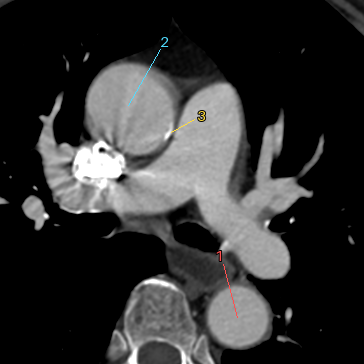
Axial CT angiogram image of the chest.
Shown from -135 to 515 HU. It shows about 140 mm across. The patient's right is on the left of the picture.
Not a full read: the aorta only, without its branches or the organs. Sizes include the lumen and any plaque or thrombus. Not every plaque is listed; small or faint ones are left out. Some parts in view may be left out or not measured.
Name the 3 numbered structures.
1. Patent lumen of the descending thoracic aorta.
2. Patent lumen of the ascending aorta.
3. Wall calcification in the ascending aorta.
No aneurysm, dissection or stenosis here. Atherosclerosis, with calcified plaque and non-calcified plaque or thrombus.